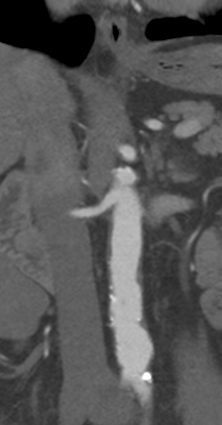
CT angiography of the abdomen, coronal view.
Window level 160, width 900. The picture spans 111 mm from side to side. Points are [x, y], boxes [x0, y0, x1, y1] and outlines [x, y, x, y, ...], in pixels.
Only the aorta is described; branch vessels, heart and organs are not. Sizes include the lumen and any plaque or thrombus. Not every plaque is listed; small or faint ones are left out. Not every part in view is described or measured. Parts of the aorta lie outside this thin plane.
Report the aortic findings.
Abdominal aorta outline [120, 167, 132, 171, 128, 188, 140, 211, 140, 316, 152, 349, 141, 373, 149, 375, 149, 388, 122, 376, 110, 321, 115, 293, 107, 249, 116, 211, 107, 196]: not aneurysmal, dissected or narrowed, up to about 17 mm wide on this picture. Non-calcified plaque or thrombus: [109, 252]; [138, 278]. Calcified plaque: [113, 298]; [147, 376].